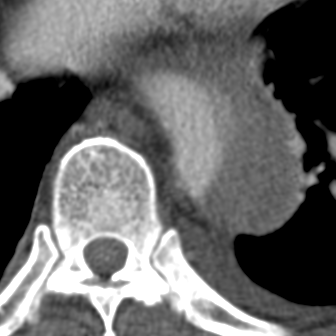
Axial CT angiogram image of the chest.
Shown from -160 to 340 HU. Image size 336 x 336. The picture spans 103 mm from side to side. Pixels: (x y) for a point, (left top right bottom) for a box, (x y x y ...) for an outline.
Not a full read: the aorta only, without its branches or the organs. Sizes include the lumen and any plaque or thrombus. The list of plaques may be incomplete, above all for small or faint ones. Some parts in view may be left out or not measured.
Findings:
Descending thoracic aorta (155 75 300 231): dissection, with two lumens, seen along its length, about 33 mm in width. True lumen: outline (167 79 178 81 178 89 188 94 193 88 199 90 204 95 200 102 207 106 204 112 213 119 218 154 202 192 195 196 179 171 179 141 173 128 165 123 175 115 173 108 165 116 162 110 166 106 155 97). False lumen: (257 184), about 40 HU.
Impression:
Dissection of the descending thoracic aorta.